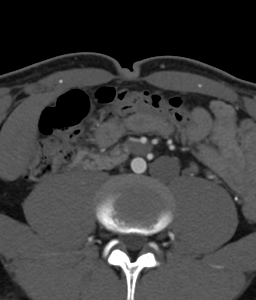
Transverse CT angiogram image through the abdomen.
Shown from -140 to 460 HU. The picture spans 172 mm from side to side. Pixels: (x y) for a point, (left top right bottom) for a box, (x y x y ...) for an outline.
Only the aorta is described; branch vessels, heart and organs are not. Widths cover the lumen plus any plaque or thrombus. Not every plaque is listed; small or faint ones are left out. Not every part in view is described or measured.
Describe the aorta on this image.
Abdominal aorta: (132 158 145 172)
- finding: no aneurysm, dissection or stenosis
- size: measuring 10 by 9 mm